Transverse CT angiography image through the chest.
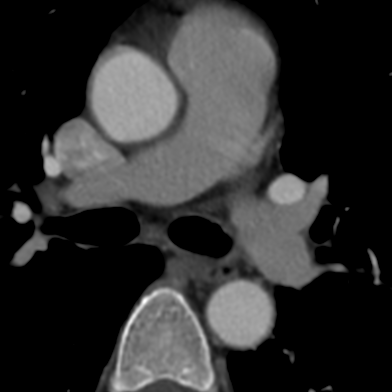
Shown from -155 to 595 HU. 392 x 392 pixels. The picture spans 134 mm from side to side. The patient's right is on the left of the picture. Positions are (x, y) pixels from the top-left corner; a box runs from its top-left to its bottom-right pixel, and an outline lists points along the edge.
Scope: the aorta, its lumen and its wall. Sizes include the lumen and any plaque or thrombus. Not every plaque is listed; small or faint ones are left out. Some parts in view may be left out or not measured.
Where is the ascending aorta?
Outline (121, 48) (144, 54) (164, 72) (174, 88) (174, 114) (154, 136) (115, 140) (106, 133) (93, 110) (95, 72).
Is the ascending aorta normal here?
Not aneurysmal, dissected or narrowed.
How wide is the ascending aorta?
Short axis about 28 mm (oblique cut).
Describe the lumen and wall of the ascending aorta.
Contrast-filled lumen: near 320 HU.
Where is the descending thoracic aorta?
Outline (230, 282) (256, 284) (270, 304) (270, 324) (250, 346) (223, 340) (208, 321) (208, 304) (212, 296).
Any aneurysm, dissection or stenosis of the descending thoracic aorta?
Not aneurysmal, dissected or narrowed.
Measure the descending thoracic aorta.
Measuring 22 by 22 mm.
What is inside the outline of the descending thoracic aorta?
Contrast-filled lumen: about 310 HU.